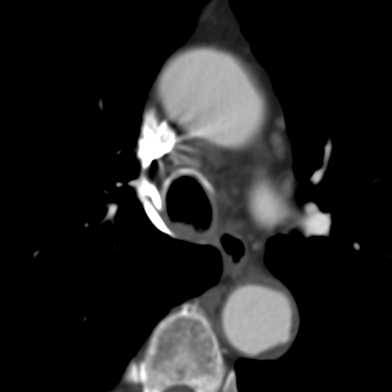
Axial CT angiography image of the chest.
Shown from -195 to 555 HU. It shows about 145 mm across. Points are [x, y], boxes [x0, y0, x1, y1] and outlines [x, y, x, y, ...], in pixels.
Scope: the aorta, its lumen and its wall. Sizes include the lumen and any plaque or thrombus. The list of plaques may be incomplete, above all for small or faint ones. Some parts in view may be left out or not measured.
FINDINGS
Ascending aorta [161, 50, 260, 146]: no aneurysm, dissection or stenosis, about 31 mm wide, cut at a slant.
Descending thoracic aorta [223, 277, 295, 355]: single lumen, without aneurysm or stenosis, 30 x 27 mm. Contrast-filled lumen: outline [248, 286, 282, 294, 289, 307, 287, 340, 253, 354, 236, 347, 223, 327, 223, 312, 228, 298, 238, 288]. Non-calcified wall material: outline [246, 277, 268, 277, 285, 292, 249, 284, 237, 288, 235, 284], on the anterior side; outline [284, 342, 287, 345, 282, 351, 274, 355, 260, 354, 262, 350], on the left posterior side; [291, 332], on the left side.
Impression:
No aneurysm, dissection or stenosis here. Non-calcified plaque or thrombus.